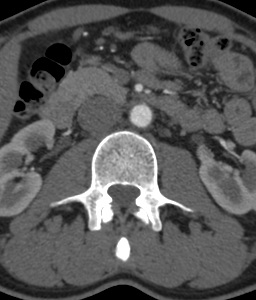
Transverse CT angiogram image through the abdomen.
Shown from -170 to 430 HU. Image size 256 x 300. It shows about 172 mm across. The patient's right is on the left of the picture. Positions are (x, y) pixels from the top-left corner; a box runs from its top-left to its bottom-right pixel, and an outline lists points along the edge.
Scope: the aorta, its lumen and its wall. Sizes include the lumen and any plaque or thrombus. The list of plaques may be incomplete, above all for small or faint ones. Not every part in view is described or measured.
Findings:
Abdominal aorta (128, 102)-(155, 128): no aneurysm, dissection or stenosis, 18 x 18 mm. Contrast-filled lumen: outline (143, 104) (150, 110) (151, 118) (145, 126) (138, 126) (131, 121) (130, 116) (135, 106), about 280 HU.
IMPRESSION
No aneurysm, dissection or stenosis here.